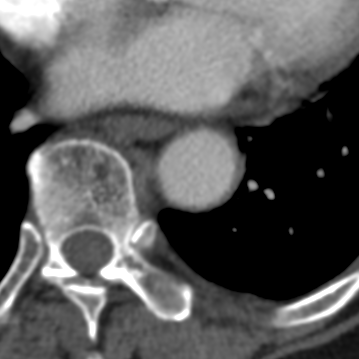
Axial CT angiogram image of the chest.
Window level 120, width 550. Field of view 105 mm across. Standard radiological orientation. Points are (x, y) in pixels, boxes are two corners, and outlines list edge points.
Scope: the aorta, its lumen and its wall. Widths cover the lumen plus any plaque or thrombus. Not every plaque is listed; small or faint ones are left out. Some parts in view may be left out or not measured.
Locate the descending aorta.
Outline (198, 128) (219, 128) (238, 142) (241, 174) (222, 203) (208, 210) (182, 210) (159, 193) (154, 165) (161, 151).
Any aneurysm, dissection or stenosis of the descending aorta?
Single lumen, without aneurysm or stenosis.
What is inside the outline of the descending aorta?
Contrast-filled lumen: outline (204, 132) (217, 135) (229, 147) (234, 163) (231, 180) (208, 203) (182, 203) (170, 198) (168, 188) (163, 186) (161, 161) (178, 139), near 200 HU. Non-calcified plaque or thrombus: (235, 149), on the left anterior side, about 60 HU.
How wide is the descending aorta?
Measuring 27 by 23 mm.